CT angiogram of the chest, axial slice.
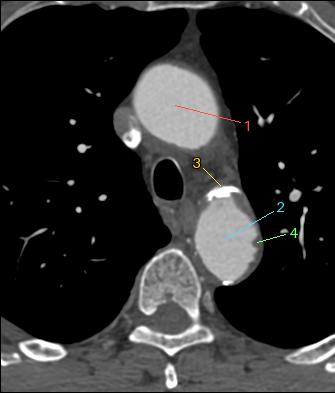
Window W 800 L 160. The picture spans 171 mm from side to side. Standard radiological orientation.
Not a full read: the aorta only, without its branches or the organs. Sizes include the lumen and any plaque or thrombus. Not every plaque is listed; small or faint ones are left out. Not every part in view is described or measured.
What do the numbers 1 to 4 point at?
1. Lumen of the ascending aorta.
2. Lumen of the descending aorta.
3. Calcified plaque in the descending aorta.
4. Non-calcified plaque or thrombus in the descending aorta.
Borderline calibre of the ascending aorta. Mild dilatation of the descending aorta. Calcified and non-calcified wall material.